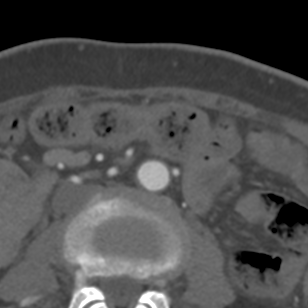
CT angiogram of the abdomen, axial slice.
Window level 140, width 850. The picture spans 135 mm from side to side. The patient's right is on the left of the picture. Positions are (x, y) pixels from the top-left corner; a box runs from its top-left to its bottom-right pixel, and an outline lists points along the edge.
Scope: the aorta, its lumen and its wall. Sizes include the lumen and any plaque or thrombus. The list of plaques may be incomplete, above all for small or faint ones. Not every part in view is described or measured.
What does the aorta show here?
Abdominal aorta (139, 164)-(167, 189): no aneurysm, dissection or stenosis, 13 x 11 mm.